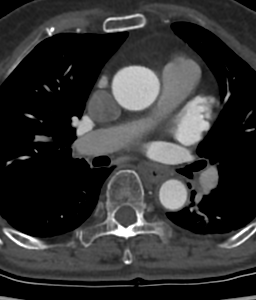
Axial CT angiography image of the chest.
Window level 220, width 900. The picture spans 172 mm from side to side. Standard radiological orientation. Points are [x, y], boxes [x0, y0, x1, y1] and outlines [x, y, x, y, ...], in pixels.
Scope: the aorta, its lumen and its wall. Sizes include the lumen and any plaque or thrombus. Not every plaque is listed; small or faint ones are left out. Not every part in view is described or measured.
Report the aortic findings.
Proximal ascending aorta [112, 66, 159, 110]: no aneurysm, dissection or stenosis, measuring 33 by 30 mm.
Descending aorta [155, 179, 186, 209]: single lumen, without aneurysm or stenosis, measuring 22 by 21 mm.